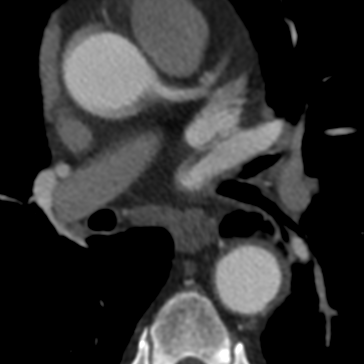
Axial CT angiogram image of the chest.
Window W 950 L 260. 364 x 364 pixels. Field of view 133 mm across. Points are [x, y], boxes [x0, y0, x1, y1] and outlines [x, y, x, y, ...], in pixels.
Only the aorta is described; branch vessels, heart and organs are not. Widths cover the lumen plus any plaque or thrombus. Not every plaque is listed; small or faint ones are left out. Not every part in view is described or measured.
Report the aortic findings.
Ascending aorta [86, 69]: no dissection or stenosis seen.
Descending thoracic aorta [218, 248, 288, 311]: not aneurysmal, dissected or narrowed, 26 x 23 mm. Non-calcified plaque or thrombus: [284, 276], along the left wall.